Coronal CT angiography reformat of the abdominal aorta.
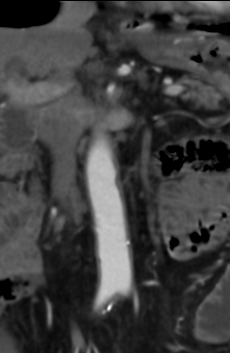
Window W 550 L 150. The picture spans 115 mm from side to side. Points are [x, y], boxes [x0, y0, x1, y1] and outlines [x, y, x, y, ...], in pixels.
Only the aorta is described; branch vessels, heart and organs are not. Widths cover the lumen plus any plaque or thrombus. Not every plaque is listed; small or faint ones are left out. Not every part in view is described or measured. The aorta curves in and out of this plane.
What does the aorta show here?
Abdominal aorta [83, 135, 131, 312]: not aneurysmal, dissected or narrowed, greatest width here about 17 mm. Calcified plaque: [109, 307].